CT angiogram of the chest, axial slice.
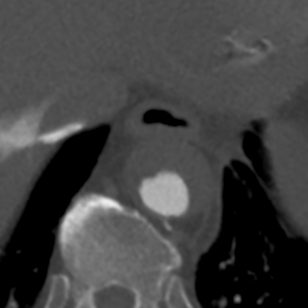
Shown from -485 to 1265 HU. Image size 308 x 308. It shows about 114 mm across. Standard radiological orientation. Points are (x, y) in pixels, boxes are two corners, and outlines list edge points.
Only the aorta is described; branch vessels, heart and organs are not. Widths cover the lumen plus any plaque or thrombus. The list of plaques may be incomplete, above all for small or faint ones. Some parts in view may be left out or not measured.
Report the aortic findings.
Descending aorta (126, 135)-(212, 215): dissection, with two lumens, 33 x 30 mm. True lumen: (165, 194), on the posterior side, near 700 HU. False lumen: (173, 155), near 50 HU.